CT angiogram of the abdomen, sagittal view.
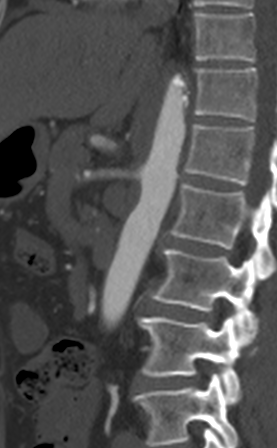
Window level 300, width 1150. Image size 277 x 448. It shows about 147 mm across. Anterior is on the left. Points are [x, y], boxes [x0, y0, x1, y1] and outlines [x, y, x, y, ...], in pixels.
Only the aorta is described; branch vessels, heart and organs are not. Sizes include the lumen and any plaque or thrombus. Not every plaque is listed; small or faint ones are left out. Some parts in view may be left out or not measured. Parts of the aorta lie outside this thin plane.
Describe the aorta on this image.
Aorta from the diaphragm to the abdominal part [127, 76, 191, 206]: non-enhancing wall thickening beside a narrowed lumen, only partly in this plane. Patent lumen: [158, 179], about 440 HU. Wall thickening: outline [130, 181, 138, 182, 138, 192, 130, 191, 128, 185]; outline [158, 76, 165, 77, 166, 91, 149, 130, 147, 154, 139, 160, 139, 165, 135, 167, 132, 163, 138, 158, 136, 156, 138, 149, 136, 144, 141, 138, 138, 130, 141, 126, 140, 118, 143, 113, 134, 107, 134, 103, 146, 98, 151, 90, 152, 80]. Calcified plaque: [176, 81].
Abdominal aorta outline [137, 204, 167, 208, 123, 313, 116, 323, 108, 325, 104, 318, 102, 301, 105, 281, 125, 221]: no aneurysm, dissection or stenosis, up to about 18 mm wide on this picture.